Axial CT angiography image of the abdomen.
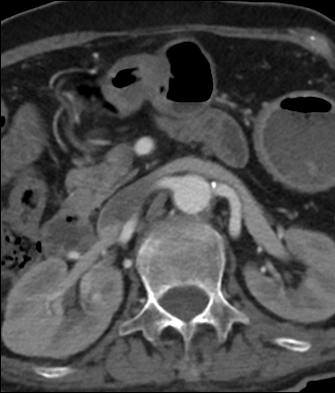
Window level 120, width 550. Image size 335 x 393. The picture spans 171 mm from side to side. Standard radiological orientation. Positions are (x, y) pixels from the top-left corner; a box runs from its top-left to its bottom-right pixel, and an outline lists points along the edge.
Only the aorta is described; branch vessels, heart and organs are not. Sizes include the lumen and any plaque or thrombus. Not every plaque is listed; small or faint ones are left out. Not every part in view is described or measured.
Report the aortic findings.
Abdominal aorta (168, 174)-(231, 214): single lumen, without dissection or stenosis; this cut does not show the true width, short axis about 21 mm (oblique cut). Non-calcified plaque or thrombus: (213, 201), on the left posterior side, about 40 HU. Wall calcification: (213, 184), along the left anterior wall.